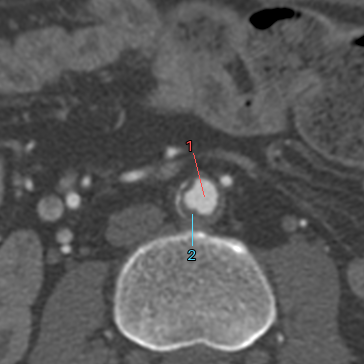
Transverse CT angiography image through the abdomen.
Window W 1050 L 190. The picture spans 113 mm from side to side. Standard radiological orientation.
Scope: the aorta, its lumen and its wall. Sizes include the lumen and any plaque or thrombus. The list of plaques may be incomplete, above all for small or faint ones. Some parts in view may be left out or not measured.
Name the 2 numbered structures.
1. Lumen of the abdominal aorta.
2. Non-calcified plaque or thrombus in the abdominal aorta.
Stenosis of the abdominal aorta.